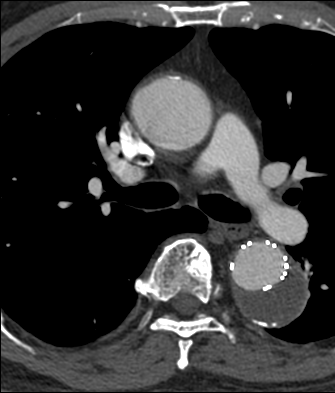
CT angiography of the chest, axial slice.
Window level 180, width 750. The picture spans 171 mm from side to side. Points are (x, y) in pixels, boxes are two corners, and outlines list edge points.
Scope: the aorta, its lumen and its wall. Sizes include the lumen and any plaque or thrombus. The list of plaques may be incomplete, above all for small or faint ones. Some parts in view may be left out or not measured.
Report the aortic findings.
Ascending aorta (132, 77)-(211, 150): wider than usual, diameter about 40 mm. Lumen: about 280 HU.
Descending aorta (232, 241)-(307, 325): dissection, 45 x 37 mm. True lumen: (258, 265), along the right anterior wall. Non-calcified plaque or thrombus: (284, 301), on the left posterior side. Bright stent struts ring the lumen.